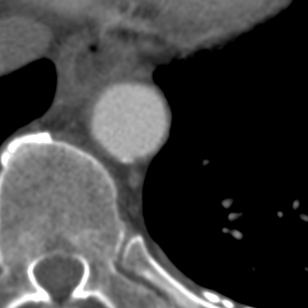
Axial CT angiogram image of the aorta.
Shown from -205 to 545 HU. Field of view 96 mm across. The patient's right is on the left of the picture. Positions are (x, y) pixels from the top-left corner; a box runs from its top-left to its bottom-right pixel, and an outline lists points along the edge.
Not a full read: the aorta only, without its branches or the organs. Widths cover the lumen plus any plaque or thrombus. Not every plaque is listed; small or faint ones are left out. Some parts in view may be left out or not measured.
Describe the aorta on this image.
Aorta (93, 84)-(164, 163): no aneurysm, dissection or stenosis, diameter about 23 mm. Lumen: about 300 HU.